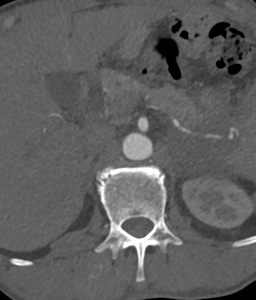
Axial CT angiography image of the aorta.
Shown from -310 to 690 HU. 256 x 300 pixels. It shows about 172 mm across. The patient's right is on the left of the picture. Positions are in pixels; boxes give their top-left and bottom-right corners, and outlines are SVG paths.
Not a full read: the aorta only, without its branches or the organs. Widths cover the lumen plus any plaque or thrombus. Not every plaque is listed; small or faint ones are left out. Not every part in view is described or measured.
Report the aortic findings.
[{"segment": "aorta", "location": "x1=123 y1=133 x2=151 y2=159", "finding": "single lumen, without aneurysm or stenosis", "size": "diameter about 19 mm", "patent lumen": "near 350 HU"}]